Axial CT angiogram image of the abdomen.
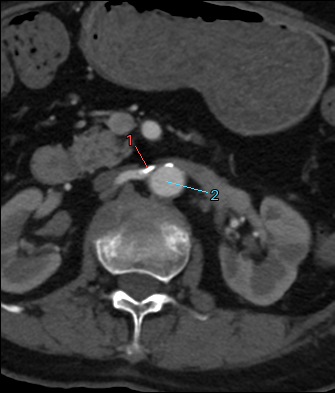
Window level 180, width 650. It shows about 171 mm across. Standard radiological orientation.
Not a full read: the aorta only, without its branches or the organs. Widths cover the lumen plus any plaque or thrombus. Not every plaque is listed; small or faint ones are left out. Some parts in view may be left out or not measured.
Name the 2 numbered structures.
1. Wall calcification in the abdominal aorta.
2. Lumen of the abdominal aorta.
No aneurysm, dissection or stenosis here. Atherosclerosis, with aortic wall calcification.